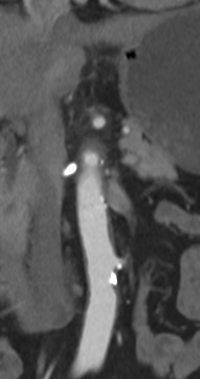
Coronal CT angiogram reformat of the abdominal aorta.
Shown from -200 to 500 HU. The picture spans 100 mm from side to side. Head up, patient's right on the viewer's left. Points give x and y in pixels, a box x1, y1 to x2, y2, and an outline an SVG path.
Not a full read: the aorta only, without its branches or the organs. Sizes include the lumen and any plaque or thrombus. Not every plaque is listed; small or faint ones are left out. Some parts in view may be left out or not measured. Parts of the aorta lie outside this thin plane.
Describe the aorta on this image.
Abdominal aorta x1=78 y1=156 x2=117 y2=363: not aneurysmal, dissected or narrowed, greatest width here about 14 mm. Calcified plaque: (x=114, y=279).